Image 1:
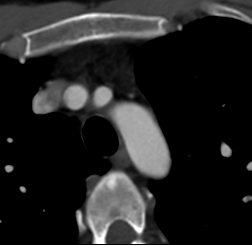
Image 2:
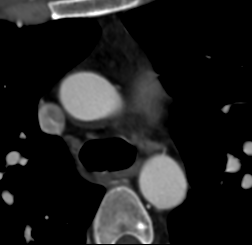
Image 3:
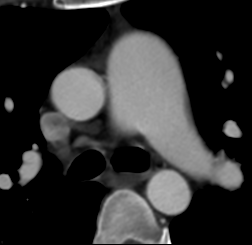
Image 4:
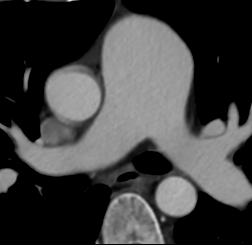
CT angiogram of the aorta, axial stack going downward.
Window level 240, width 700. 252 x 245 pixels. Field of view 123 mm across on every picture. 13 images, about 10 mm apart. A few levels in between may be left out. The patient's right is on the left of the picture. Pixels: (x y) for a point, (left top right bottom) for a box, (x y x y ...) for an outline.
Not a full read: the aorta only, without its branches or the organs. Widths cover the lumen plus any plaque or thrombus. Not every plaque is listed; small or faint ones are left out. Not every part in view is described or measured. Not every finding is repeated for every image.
Image 4. Ascending aorta (47 67 100 119): single lumen, without aneurysm or stenosis, 28 x 25 mm. Descending thoracic aorta (157 177 194 214): single lumen, without aneurysm or stenosis, diameter about 19 mm.
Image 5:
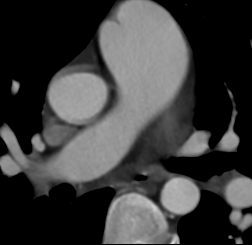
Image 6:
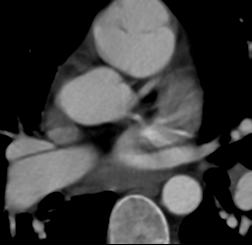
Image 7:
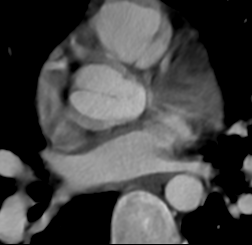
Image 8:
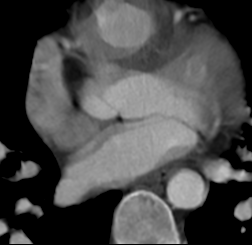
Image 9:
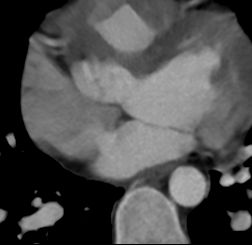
Image 6. Proximal ascending aorta (61 68 133 123): not aneurysmal, dissected or narrowed, short axis about 26 mm (oblique cut). Descending thoracic aorta (162 175 200 213): not aneurysmal, dissected or narrowed, about 19 mm across.
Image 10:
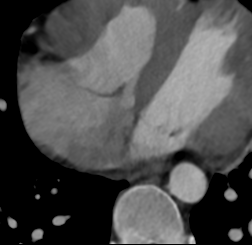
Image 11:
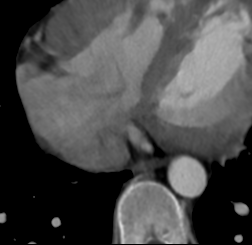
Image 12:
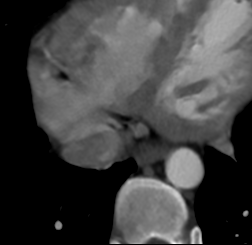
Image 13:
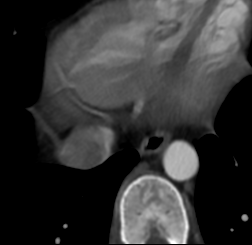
Image 12. Aorta (166 149 201 187): not aneurysmal, dissected or narrowed, 19 x 18 mm.
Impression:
In the parts described, no aneurysm, dissection or stenosis on these images.